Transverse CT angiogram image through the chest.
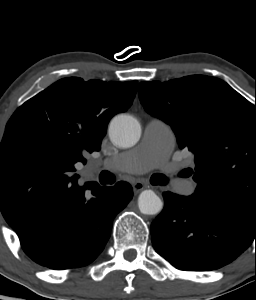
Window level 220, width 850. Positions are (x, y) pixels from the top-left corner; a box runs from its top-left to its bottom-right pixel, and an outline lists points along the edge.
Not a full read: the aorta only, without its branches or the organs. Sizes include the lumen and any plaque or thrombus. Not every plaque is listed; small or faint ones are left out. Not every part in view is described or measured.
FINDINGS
Proximal ascending aorta (109, 116)-(139, 146): single lumen, without aneurysm or stenosis.
Descending thoracic aorta (139, 190)-(161, 212): single lumen, without aneurysm or stenosis. Patent lumen: about 380 HU.
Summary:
No aneurysm, dissection or stenosis here.